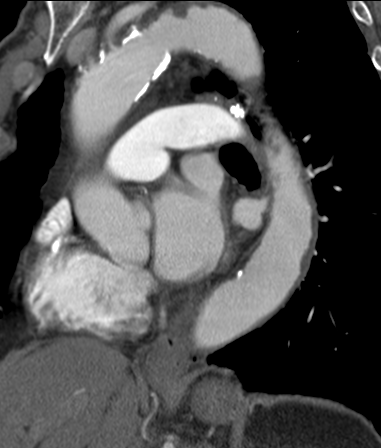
Oblique sagittal (candy-cane) CT angiography reformat of the thoracic aorta.
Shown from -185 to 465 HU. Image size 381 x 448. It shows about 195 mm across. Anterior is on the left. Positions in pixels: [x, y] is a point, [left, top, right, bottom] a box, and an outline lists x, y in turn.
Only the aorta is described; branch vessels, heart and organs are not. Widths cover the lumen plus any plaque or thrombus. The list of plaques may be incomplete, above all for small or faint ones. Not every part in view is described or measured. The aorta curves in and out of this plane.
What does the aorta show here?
Aorta from the ascending part to the arch outline [186, 1, 218, 2, 245, 20, 257, 52, 257, 72, 248, 77, 228, 75, 203, 54, 177, 48, 163, 71, 114, 126, 85, 144, 73, 112, 82, 76, 78, 67, 90, 63, 97, 45, 118, 43, 131, 31, 148, 29, 149, 22, 167, 12, 166, 8]: single lumen, without aneurysm or stenosis, up to about 31 mm wide on this picture. Non-calcified wall material: [180, 11]; [230, 71]. Wall calcification: [102, 55]; [133, 34]; [143, 90]; [166, 61].
Descending thoracic aorta outline [269, 131, 280, 137, 279, 144, 287, 145, 295, 166, 302, 170, 302, 192, 313, 217, 310, 257, 294, 286, 273, 309, 230, 339, 201, 345, 193, 321, 217, 289, 245, 272, 242, 270, 269, 227, 276, 192, 267, 190, 272, 173, 266, 167]: not aneurysmal, dissected or narrowed, greatest width here about 25 mm. Non-calcified wall material: [270, 186]; [276, 148]; [305, 259]. Wall calcification: [240, 273].